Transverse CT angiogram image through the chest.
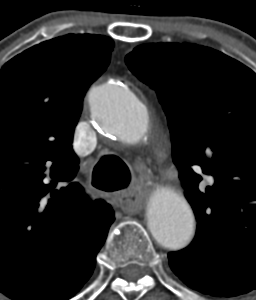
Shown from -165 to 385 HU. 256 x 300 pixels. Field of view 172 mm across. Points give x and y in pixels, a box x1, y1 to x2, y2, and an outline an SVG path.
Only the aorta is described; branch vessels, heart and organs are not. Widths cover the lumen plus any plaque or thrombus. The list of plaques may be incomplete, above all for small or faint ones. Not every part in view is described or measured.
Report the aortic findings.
[{"segment": "ascending aorta", "location": "outline M106 77H116L130 82L140 91L147 106V137L144 140L126 142L112 139L97 131L89 121L85 112L86 94L98 80Z", "finding": "borderline calibre; not dissected or narrowed", "size": "short axis about 39 mm (oblique cut)", "lumen": "outline M106 83L114 86L117 85L126 91L129 90L145 106L147 127L144 135L138 141H122L113 133L108 131L105 132L104 128L96 121V114L91 113L88 97L89 92L93 87Z", "non-calcified wall material": "(x=87, y=110), on the right side; outline M106 77L107 80L105 83L97 86L93 85L98 80Z, on the right anterior side; outline M132 84L140 91L144 103H142L128 88Z, on the left anterior side", "calcified plaque": "(x=97, y=127), along the right posterior wall; (x=120, y=83), along the anterior wall"},
{"segment": "descending aorta", "location": "outline M158 188H168L172 190L185 200L191 211L192 233L181 247L170 248L162 245L153 236L148 226V203L150 197Z", "finding": "no dissection or stenosis seen; the true width is hard to judge on this cut", "size": "about 30 mm wide, cut at a slant", "lumen": "near 220 HU"}]